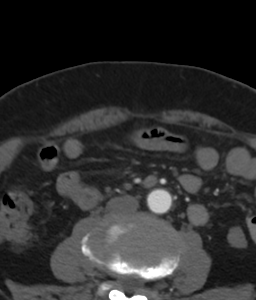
Axial CT angiography image of the abdomen.
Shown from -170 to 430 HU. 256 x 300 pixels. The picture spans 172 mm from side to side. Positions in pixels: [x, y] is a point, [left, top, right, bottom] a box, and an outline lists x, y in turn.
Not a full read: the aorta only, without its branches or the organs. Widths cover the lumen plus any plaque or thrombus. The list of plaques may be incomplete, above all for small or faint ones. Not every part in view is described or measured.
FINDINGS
Abdominal aorta outline [156, 190, 165, 191, 170, 197, 170, 204, 165, 211, 156, 212, 148, 203, 149, 195]: single lumen, without aneurysm or stenosis, diameter about 16 mm.
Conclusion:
No aneurysm, dissection or stenosis here.